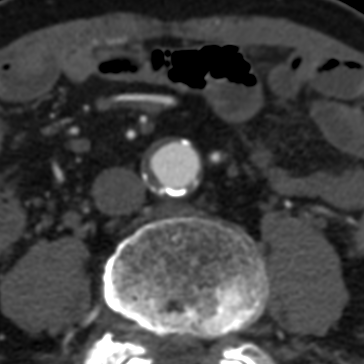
Axial CT angiogram image of the abdomen.
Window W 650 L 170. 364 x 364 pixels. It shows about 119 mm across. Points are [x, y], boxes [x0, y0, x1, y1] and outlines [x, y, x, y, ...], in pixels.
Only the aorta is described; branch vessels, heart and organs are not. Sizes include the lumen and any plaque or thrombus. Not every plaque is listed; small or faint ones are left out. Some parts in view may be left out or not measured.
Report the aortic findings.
Abdominal aorta [142, 138, 200, 196]: not aneurysmal, dissected or narrowed, measuring 21 by 19 mm. Contrast-filled lumen: [175, 165]. Non-calcified wall material: [153, 180], along the right wall. Wall calcification: [172, 192], on the posterior side; [184, 142], along the left anterior wall.